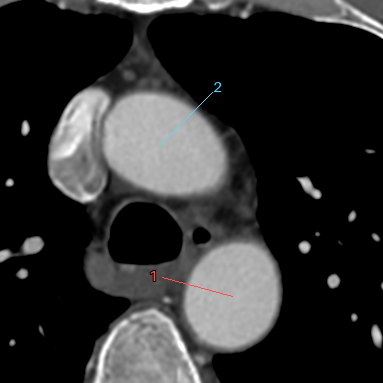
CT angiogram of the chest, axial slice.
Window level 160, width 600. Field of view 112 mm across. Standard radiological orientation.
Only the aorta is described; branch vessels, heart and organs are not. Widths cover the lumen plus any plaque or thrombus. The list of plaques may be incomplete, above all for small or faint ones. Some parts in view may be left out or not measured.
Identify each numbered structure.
1. Lumen of the descending thoracic aorta.
2. Lumen of the ascending aorta.
No aneurysm, dissection or stenosis here.